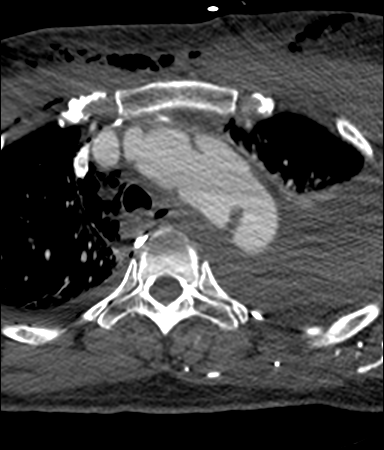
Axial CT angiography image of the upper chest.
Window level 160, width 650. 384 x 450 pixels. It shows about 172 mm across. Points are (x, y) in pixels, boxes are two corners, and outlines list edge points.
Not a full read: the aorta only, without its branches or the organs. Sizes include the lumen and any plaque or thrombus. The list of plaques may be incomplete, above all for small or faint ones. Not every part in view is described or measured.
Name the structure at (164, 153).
True lumen of the aortic arch.
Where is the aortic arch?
Outline (129, 128) (144, 132) (179, 129) (190, 137) (206, 135) (224, 143) (249, 166) (251, 174) (272, 198) (276, 214) (272, 239) (261, 251) (245, 251) (233, 241) (228, 228) (211, 222) (175, 189) (148, 177) (129, 159) (114, 159) (111, 156) (114, 141).
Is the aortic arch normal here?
Dissection.
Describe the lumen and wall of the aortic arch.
True lumen: (164, 153). False lumen: (209, 200); (215, 149).
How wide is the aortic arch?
Seen along its length, about 30 mm in width.